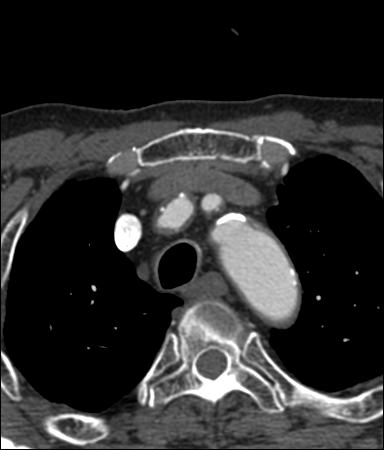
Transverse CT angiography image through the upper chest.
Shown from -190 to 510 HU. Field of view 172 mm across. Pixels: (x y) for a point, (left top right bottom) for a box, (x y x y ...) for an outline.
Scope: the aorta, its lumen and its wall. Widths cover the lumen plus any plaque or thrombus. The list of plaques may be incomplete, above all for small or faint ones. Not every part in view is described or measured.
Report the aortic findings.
Aortic arch outline (208 188 215 188 224 203 241 206 258 216 264 222 266 233 278 245 293 269 300 304 293 320 284 329 270 326 255 314 242 290 225 269 221 259 221 248 206 224 203 199): not aneurysmal, dissected or narrowed, cut lengthwise, about 25 mm wide. Patent lumen: outline (226 212 243 213 248 219 246 223 254 230 269 236 284 254 288 262 287 269 296 278 296 303 287 317 272 319 256 309 225 269 221 259 221 245 213 239 212 231 219 216), about 320 HU. Non-calcified wall material: (280 325). Calcified plaque: (292 272).